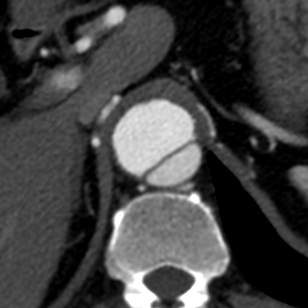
Transverse CT angiogram image through the aorta.
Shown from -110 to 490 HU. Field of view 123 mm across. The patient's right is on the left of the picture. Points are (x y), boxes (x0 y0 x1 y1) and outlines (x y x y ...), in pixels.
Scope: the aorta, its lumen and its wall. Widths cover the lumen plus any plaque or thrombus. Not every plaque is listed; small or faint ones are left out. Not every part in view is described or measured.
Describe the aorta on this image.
[{"segment": "aorta", "location": "(113 98 200 193)", "finding": "dissection", "size": "measuring 39 by 33 mm", "true lumen": "outline (188 143 191 147 200 147 200 163 186 181 190 185 184 191 179 188 179 184 164 187 146 181), on the left posterior side, about 320 HU", "false lumen": "outline (152 98 167 98 183 107 195 119 195 135 153 174 147 178 144 174 138 177 125 169 113 140 113 129 129 108), on the right anterior side, about 390 HU"}]